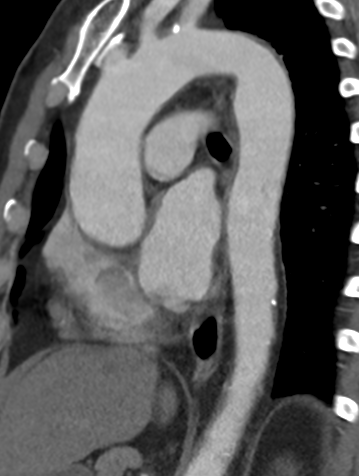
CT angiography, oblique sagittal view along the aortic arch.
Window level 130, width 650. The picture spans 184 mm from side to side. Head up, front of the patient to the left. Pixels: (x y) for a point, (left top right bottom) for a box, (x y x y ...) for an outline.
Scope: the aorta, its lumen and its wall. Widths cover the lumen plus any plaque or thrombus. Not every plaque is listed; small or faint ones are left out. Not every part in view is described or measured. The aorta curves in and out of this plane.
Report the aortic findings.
Aorta from the ascending part to the diaphragm (71 27 290 475): borderline in width in the ascending part, below aneurysm size; no dissection or stenosis, up to about 36 mm wide on this picture. Non-calcified plaque or thrombus: outline (202 438 206 438 207 442 196 458 192 459 191 456); outline (226 390 231 391 228 396 228 404 221 413 216 413 216 406 222 401 221 395); (273 315). Calcified plaque: (176 29); (273 302).